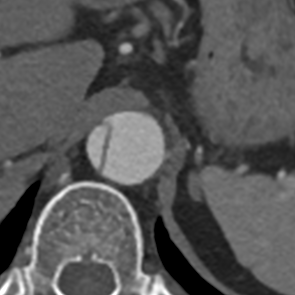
Transverse CT angiography image through the aorta.
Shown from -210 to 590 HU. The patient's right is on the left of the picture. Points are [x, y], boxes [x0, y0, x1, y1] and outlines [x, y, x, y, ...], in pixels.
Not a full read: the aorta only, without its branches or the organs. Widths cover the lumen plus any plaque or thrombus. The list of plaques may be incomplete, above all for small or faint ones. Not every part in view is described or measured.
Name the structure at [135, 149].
False lumen of the aorta.
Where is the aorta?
[86, 107, 166, 184].
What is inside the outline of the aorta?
True lumen: [97, 141], on the right side, near 300 HU. False lumen: [135, 149], about 290 HU.
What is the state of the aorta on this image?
Dissection.